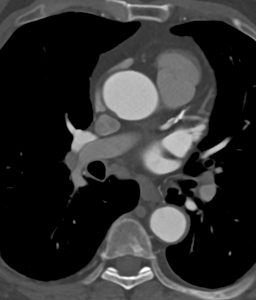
CT angiogram of the chest, axial slice.
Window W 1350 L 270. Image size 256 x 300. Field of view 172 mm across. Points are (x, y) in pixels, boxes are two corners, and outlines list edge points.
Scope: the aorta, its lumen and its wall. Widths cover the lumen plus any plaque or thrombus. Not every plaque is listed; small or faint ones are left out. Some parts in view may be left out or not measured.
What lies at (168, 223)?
Contrast-filled lumen of the descending thoracic aorta.
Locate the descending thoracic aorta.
Outline (164, 207) (176, 209) (185, 219) (183, 232) (173, 241) (164, 240) (151, 228) (151, 217) (153, 213).
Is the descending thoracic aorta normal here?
Not aneurysmal, dissected or narrowed.
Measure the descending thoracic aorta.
24 x 22 mm.
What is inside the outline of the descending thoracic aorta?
Contrast-filled lumen: about 530 HU.